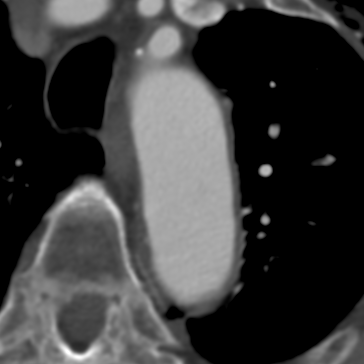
Transverse CT angiogram image through the upper chest.
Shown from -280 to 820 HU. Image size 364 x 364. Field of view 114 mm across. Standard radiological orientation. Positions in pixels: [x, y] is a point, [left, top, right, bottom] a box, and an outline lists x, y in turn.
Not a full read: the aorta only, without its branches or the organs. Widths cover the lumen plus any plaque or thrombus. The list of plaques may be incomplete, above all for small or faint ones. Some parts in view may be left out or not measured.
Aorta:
Aortic arch [131, 49, 244, 309]: not aneurysmal, dissected or narrowed, cut lengthwise, about 31 mm wide. Non-calcified plaque or thrombus: outline [140, 212, 151, 250, 148, 263, 142, 258, 135, 238]; outline [238, 236, 244, 245, 244, 265, 237, 285, 219, 303, 196, 309, 195, 304, 217, 293, 230, 274, 234, 240].
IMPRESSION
No aneurysm, dissection or stenosis here. Non-calcified plaque or thrombus.